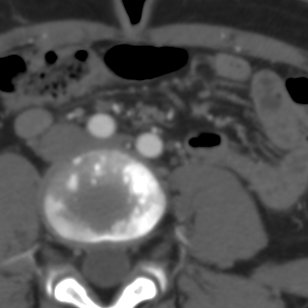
Axial CT angiogram image of the lower abdomen.
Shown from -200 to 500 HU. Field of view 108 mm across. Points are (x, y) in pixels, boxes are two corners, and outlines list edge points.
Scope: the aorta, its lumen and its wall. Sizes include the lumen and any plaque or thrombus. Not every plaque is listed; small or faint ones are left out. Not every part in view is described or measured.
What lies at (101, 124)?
Patent lumen of the right iliac artery.
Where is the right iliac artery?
Outline (96, 115) (107, 115) (111, 119) (111, 130) (107, 134) (100, 134) (91, 127) (91, 120).
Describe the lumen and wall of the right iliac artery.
Patent lumen: about 280 HU.
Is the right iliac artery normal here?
Not aneurysmal, dissected or narrowed.
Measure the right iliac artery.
Diameter about 7 mm.
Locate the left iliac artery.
Outline (143, 135) (153, 135) (159, 141) (159, 151) (155, 155) (144, 155) (137, 148) (137, 141).
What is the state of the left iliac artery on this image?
Single lumen, without aneurysm or stenosis.
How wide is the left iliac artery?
Short axis about 7 mm (oblique cut).
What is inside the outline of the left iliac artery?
Patent lumen: near 280 HU.